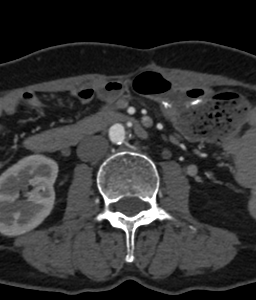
Axial CT angiogram image of the abdomen.
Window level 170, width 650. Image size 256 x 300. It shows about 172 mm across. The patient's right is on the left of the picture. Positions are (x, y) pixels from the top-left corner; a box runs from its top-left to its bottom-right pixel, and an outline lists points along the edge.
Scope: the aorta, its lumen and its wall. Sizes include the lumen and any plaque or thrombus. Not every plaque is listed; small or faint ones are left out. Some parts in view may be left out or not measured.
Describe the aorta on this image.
Abdominal aorta (110, 125)-(129, 143): not aneurysmal, dissected or narrowed, measuring 14 by 13 mm. Contrast-filled lumen: outline (114, 125) (120, 125) (123, 128) (123, 139) (121, 141) (115, 142) (110, 137) (110, 128). Non-calcified plaque or thrombus: (126, 133), along the left wall, about 70 HU. Calcified plaque: (119, 142), along the posterior wall.